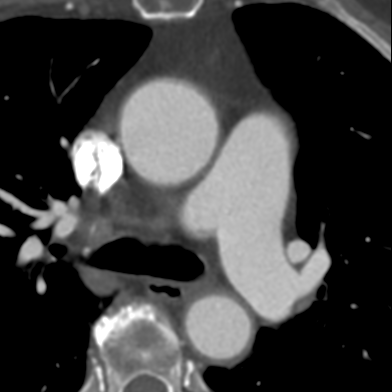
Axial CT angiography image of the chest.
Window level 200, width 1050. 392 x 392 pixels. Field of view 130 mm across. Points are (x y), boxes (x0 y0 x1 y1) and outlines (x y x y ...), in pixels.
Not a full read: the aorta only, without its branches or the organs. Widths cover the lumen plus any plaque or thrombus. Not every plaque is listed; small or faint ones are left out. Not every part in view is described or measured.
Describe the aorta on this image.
Ascending aorta (120 78 218 184): single lumen, without aneurysm or stenosis, about 34 mm across.
Descending thoracic aorta (186 294 250 358): no aneurysm, dissection or stenosis, about 22 mm across.